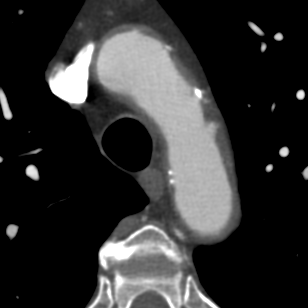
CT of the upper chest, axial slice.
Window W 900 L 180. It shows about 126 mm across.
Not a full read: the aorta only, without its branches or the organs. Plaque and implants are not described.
In view: aortic arch.
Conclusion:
This is an arterial-phase CT angiogram. Attenuation in the aorta is near 370 HU. No aneurysm or dissection.